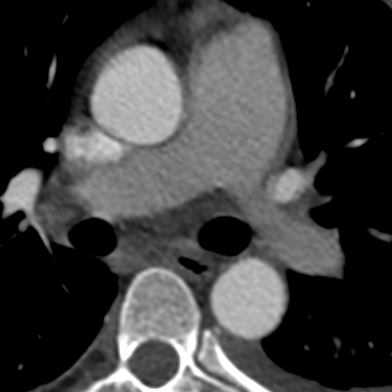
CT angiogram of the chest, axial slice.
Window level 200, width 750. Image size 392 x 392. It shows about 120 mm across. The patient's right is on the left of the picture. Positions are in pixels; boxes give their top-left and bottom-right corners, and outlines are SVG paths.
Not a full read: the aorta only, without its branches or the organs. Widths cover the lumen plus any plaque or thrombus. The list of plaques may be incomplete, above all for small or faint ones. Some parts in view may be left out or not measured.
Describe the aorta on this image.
Ascending aorta x1=94 y1=49 x2=179 y2=142: unremarkable, diameter about 28 mm. Lumen: near 350 HU.
Descending thoracic aorta x1=212 y1=262 x2=286 y2=335: normal, diameter about 22 mm. Lumen: about 350 HU.